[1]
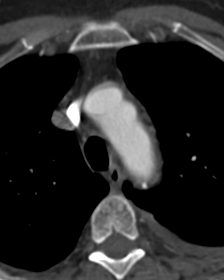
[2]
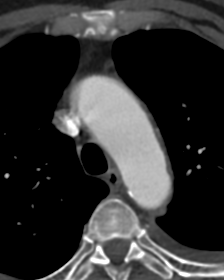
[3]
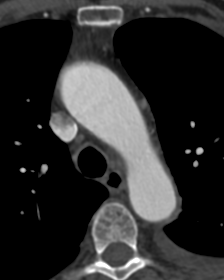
Axial CT angiogram series of the aorta from top to bottom.
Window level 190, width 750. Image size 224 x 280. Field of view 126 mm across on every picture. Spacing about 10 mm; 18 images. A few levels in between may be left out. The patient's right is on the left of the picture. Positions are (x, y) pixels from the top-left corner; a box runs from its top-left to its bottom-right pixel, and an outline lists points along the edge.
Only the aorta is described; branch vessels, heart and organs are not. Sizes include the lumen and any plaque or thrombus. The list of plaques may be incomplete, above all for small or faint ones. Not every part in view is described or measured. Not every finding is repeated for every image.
Image 1. Aortic arch outline (103, 85) (115, 86) (121, 91) (122, 98) (132, 104) (135, 109) (135, 117) (149, 137) (152, 168) (145, 178) (140, 178) (127, 168) (119, 152) (101, 126) (83, 108) (83, 102) (91, 91): no aneurysm, dissection or stenosis, cut off-center by this plane.
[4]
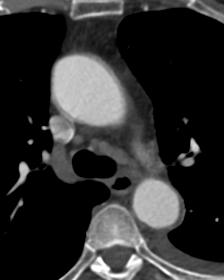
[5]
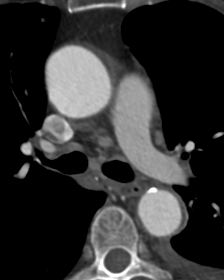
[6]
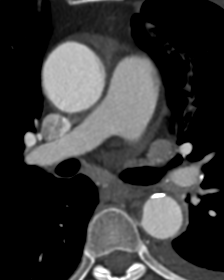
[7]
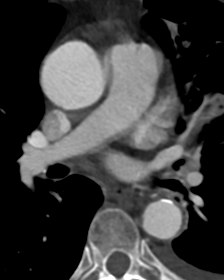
Image 6. Ascending aorta (43, 41)-(103, 112): borderline in width, below aneurysm size; no dissection or stenosis, about 37 mm across. Descending thoracic aorta (141, 192)-(182, 238): not aneurysmal, dissected or narrowed, 26 x 23 mm. Calcified plaque: (157, 195), on the anterior side.
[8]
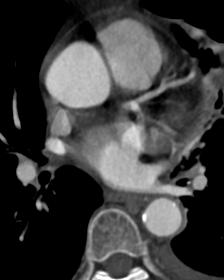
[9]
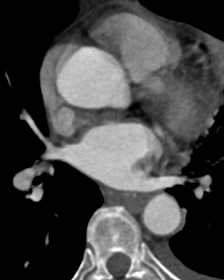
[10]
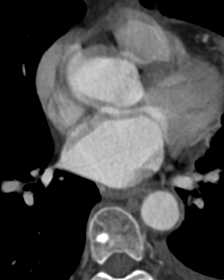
Image 10. Proximal ascending aorta (66, 52)-(141, 109): no dissection or stenosis seen; the true width is hard to judge on this cut, short axis about 31 mm (oblique cut). Descending thoracic aorta (141, 191)-(178, 229): no aneurysm, dissection or stenosis, about 22 mm across.
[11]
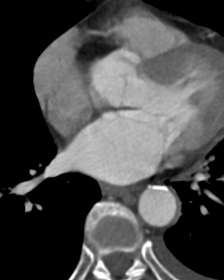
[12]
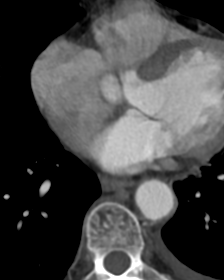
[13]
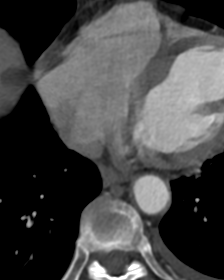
Image 13. Descending thoracic aorta (134, 176)-(169, 213): single lumen, without aneurysm or stenosis, about 20 mm across.
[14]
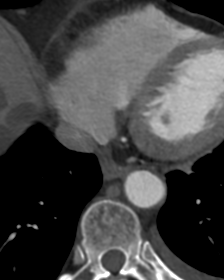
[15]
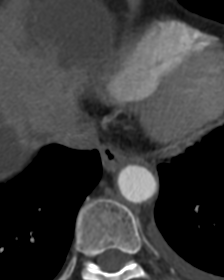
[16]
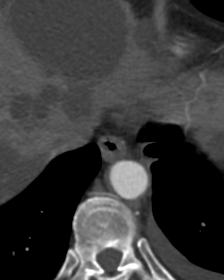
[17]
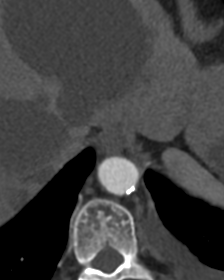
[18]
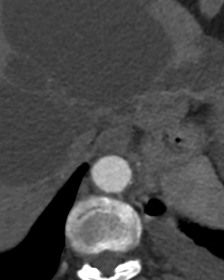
Image 16. Descending thoracic aorta (110, 161)-(147, 198): no aneurysm, dissection or stenosis, measuring 23 by 20 mm.
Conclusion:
Borderline calibre of the ascending aorta, seen from images 4 to 9. No dissection or stenosis on these images. Atherosclerosis, with calcified plaque.